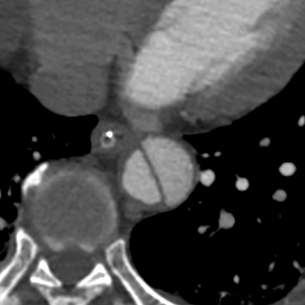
Transverse CT angiography image through the chest.
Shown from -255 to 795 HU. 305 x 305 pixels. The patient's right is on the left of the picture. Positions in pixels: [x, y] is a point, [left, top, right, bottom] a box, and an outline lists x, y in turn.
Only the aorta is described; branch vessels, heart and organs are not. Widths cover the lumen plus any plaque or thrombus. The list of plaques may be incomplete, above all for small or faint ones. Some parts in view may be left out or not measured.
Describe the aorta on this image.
Descending thoracic aorta: [118, 137, 191, 205]
- finding: dissected, with a true and a false lumen
- true lumen: outline [136, 150, 142, 153, 159, 191, 160, 198, 153, 203, 134, 198, 123, 187, 125, 163], on the right posterior side, about 410 HU
- false lumen: outline [149, 137, 162, 137, 174, 142, 191, 163, 191, 186, 176, 203, 166, 202, 160, 177, 143, 149, 142, 143], on the left side, near 380 HU
- non-calcified plaque or thrombus: [126, 157], on the right side